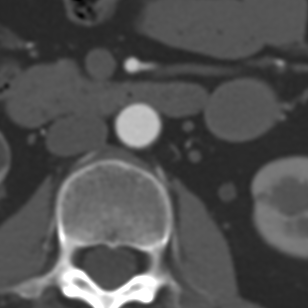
CT angiography of the abdomen, axial slice.
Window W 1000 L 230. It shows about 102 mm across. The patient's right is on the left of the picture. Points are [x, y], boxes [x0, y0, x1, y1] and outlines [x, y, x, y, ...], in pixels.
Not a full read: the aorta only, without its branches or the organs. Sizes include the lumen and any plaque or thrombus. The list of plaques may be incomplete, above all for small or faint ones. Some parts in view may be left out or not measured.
FINDINGS
Abdominal aorta [116, 102, 159, 146]: not aneurysmal, dissected or narrowed, measuring 15 by 14 mm.
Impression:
No aneurysm, dissection or stenosis here.